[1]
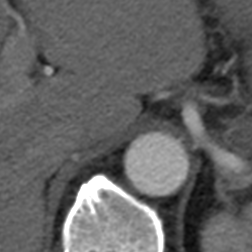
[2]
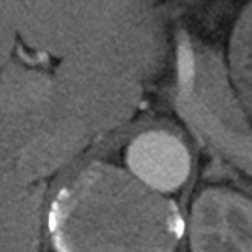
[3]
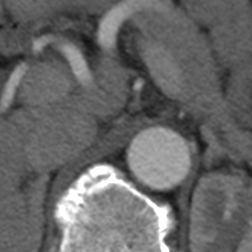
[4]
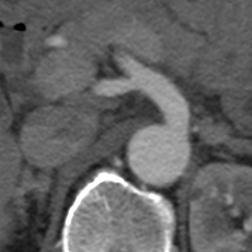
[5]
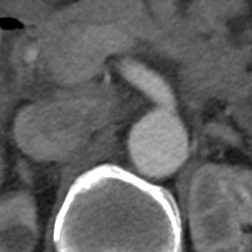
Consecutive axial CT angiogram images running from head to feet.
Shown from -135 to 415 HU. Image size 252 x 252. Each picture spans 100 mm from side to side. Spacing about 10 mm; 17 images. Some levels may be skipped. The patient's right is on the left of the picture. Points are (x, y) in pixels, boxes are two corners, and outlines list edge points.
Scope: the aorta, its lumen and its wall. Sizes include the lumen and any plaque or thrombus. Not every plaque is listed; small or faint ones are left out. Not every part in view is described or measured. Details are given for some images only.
Image 2. Aorta (128, 132)-(189, 190): single lumen, without aneurysm or stenosis, measuring 26 by 22 mm.
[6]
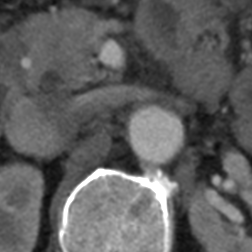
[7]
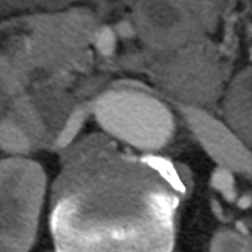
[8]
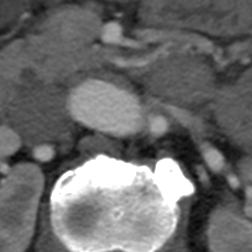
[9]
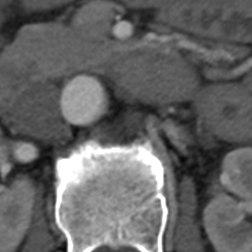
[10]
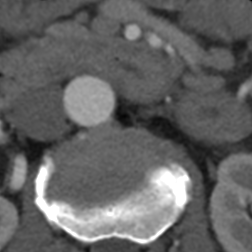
Image 10. Abdominal aorta (64, 76)-(113, 126): no aneurysm, dissection or stenosis, diameter about 20 mm.
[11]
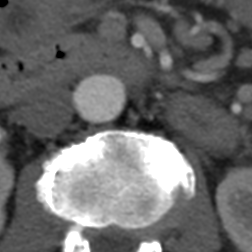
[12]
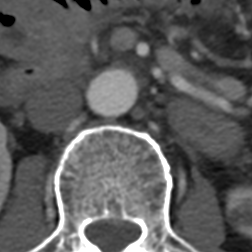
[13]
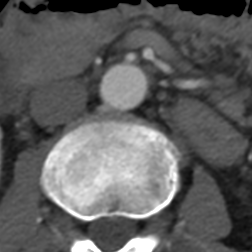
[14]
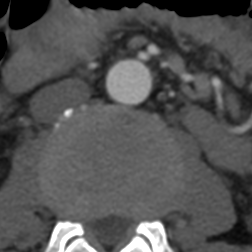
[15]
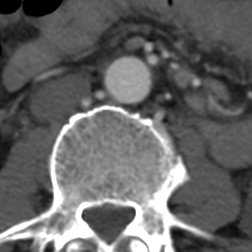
Image 14. Abdominal aorta (107, 61)-(150, 104): single lumen, without aneurysm or stenosis, diameter about 18 mm.
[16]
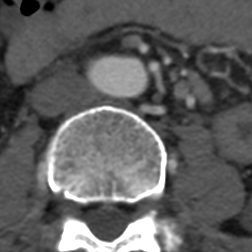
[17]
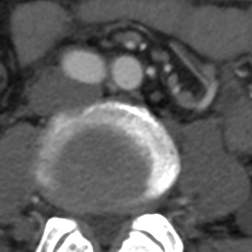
Image 17. Left iliac artery (125, 72): no dissection or stenosis seen.
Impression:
No aneurysm, dissection or stenosis on these images.